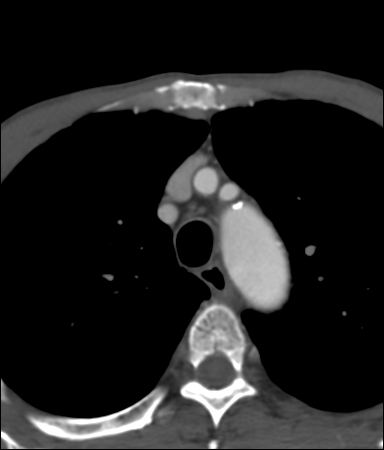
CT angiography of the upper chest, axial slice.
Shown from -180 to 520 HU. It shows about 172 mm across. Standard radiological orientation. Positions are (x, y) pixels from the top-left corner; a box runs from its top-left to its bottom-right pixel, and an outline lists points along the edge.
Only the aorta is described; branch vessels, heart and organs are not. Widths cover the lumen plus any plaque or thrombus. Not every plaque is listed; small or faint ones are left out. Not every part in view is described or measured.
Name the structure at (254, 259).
Contrast-filled lumen of the aortic arch.
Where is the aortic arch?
(224, 200)-(285, 306).
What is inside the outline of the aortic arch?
Contrast-filled lumen: near 320 HU. Wall calcification: (236, 206).
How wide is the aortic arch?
Cut lengthwise, about 25 mm wide.
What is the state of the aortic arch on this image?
No aneurysm, dissection or stenosis.